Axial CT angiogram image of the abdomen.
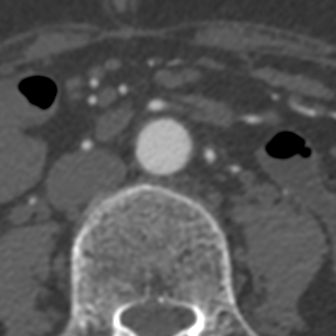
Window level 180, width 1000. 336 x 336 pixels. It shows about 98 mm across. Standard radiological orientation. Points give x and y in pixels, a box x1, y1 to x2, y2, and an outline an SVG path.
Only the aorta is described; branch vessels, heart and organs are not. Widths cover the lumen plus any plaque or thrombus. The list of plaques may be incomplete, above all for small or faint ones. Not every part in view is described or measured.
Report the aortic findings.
Abdominal aorta outline M159 119L178 123L190 140L187 159L171 173H152L138 161V137Z: not aneurysmal, dissected or narrowed, 16 x 15 mm.